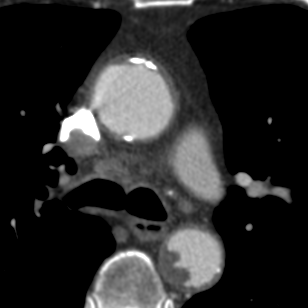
Axial CT angiogram image of the chest.
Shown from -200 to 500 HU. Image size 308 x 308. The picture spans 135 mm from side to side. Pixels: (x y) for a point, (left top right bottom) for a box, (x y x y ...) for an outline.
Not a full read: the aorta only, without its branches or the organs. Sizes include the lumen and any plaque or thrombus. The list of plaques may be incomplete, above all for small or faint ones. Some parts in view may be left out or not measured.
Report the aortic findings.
[{"segment": "ascending aorta", "location": "outline (130 55 152 58 170 79 173 87 173 113 168 124 154 137 134 140 117 137 88 109 93 89 106 68 116 58)", "finding": "slightly wide (borderline), with no dissection or stenosis", "size": "measuring 37 by 36 mm", "non-calcified plaque or thrombus": "(117 61), on the anterior side, about 50 HU", "wall calcification": "(128 138), along the posterior wall; (136 60), on the anterior side"},
{"segment": "descending thoracic aorta", "location": "outline (184 225 205 228 220 246 223 268 211 283 198 290 187 290 173 283 160 264 163 243 172 231)", "finding": "no aneurysm, dissection or stenosis", "size": "29 x 27 mm", "contrast-filled lumen": "outline (186 228 197 228 208 233 220 246 221 262 214 269 214 277 200 286 184 284 190 279 189 271 183 267 174 267 180 256 167 249 166 240 179 229)", "non-calcified plaque or thrombus": "outline (164 244 168 251 173 251 179 256 173 267 188 271 189 277 181 287 173 283 161 268 160 251), on the right posterior side"}]